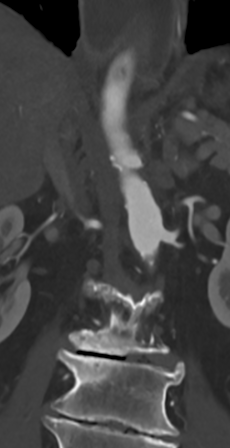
Coronal CT angiogram reformat of the abdominal aorta.
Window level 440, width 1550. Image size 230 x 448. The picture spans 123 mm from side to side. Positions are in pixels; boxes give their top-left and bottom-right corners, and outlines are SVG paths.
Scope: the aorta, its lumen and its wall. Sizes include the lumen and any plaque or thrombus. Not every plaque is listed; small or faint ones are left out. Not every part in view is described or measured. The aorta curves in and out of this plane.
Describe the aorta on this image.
[{"segment": "aorta from the diaphragm to the abdominal part", "location": "outline M121 56L131 59L130 68H120L130 75L121 127L143 163L130 171L148 182L168 232L152 262L133 246L121 172L110 160L103 126V90Z", "finding": "single lumen, without aneurysm or stenosis", "size": "cut off-center by this plane", "wall calcification": "(x=142, y=252)"}]